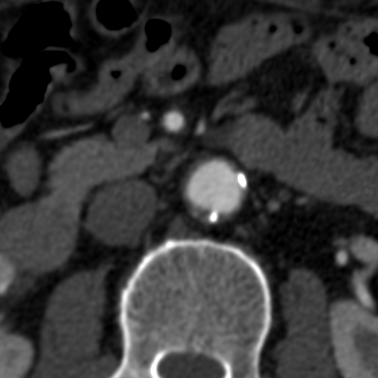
Transverse CT angiography image through the abdomen.
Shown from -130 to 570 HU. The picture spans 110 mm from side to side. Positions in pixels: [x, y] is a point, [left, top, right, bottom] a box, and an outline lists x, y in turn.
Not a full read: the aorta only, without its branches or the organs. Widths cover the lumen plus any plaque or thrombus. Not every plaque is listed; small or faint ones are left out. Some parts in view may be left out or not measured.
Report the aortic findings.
Abdominal aorta [184, 157, 247, 223]: not aneurysmal, dissected or narrowed, 19 x 18 mm. Contrast-filled lumen: [211, 186], about 340 HU. Non-calcified wall material: [200, 214], on the right posterior side, about 70 HU. Wall calcification: [213, 217], on the posterior side; [242, 180], on the left side.